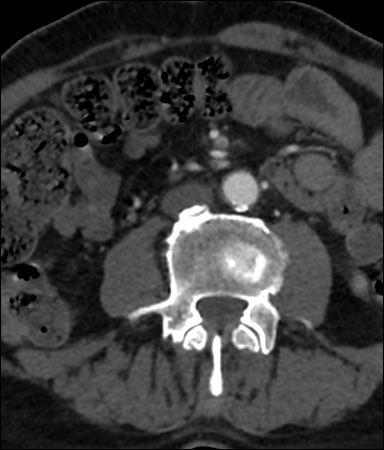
CT angiography of the abdomen, axial slice.
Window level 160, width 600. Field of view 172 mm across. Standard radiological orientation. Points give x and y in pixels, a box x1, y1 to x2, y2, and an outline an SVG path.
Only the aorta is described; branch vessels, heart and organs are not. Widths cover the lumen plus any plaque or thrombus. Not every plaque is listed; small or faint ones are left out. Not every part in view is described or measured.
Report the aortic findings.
[{"segment": "abdominal aorta", "location": "x1=224 y1=173 x2=255 y2=212", "finding": "single lumen, without aneurysm or stenosis", "size": "short axis about 14 mm (oblique cut)", "contrast-filled lumen": "near 270 HU", "calcified plaque": "(x=245, y=207), along the posterior wall"}]